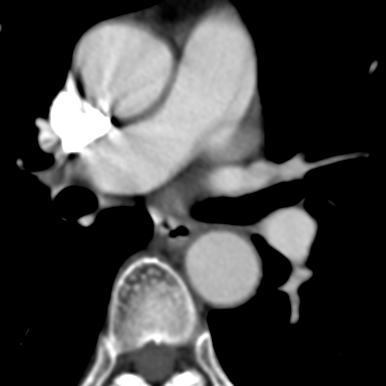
Transverse CT angiography image through the chest.
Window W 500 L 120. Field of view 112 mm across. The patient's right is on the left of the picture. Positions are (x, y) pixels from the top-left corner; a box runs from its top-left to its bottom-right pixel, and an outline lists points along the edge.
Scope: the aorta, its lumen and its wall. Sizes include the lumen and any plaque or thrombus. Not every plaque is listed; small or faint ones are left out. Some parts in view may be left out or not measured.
Findings:
Proximal ascending aorta outline (102, 26) (140, 28) (170, 53) (168, 79) (159, 95) (140, 112) (98, 110) (82, 89) (82, 68) (77, 63) (79, 47): not aneurysmal, dissected or narrowed, 27 x 26 mm. Patent lumen: about 260 HU.
Descending thoracic aorta outline (211, 233) (239, 237) (253, 254) (255, 282) (236, 301) (211, 301) (192, 282) (187, 252): no aneurysm, dissection or stenosis, about 20 mm across.
Conclusion:
No aneurysm, dissection or stenosis here.